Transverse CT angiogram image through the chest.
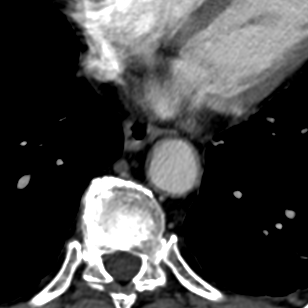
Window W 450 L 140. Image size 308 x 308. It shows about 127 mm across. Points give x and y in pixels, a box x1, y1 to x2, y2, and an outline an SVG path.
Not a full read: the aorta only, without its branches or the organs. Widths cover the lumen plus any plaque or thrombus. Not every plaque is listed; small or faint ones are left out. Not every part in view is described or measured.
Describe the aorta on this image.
Descending aorta x1=145 y1=139 x2=202 y2=196: not aneurysmal, dissected or narrowed, measuring 26 by 24 mm. Lumen: outline M173 140H181L188 146L196 167L191 186L181 192L161 188L153 181L150 172L154 156L163 144Z, near 220 HU. Non-calcified wall material: outline M158 144L161 146L150 162L149 172L152 181L166 191L165 194L150 190L145 183V160Z, on the right side; outline M190 143L202 155L201 177L189 194L176 196V192L181 194L192 186L197 174L192 150L188 145Z, along the left wall.